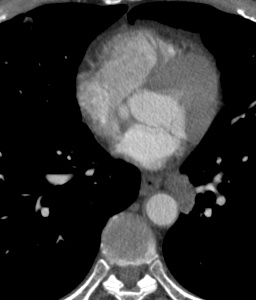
Transverse CT angiogram image through the chest.
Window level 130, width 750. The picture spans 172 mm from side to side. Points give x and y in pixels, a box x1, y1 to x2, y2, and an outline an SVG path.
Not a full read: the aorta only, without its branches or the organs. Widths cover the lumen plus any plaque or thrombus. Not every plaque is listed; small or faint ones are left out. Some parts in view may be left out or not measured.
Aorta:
Descending thoracic aorta x1=146 y1=194 x2=176 y2=224: not aneurysmal, dissected or narrowed, measuring 22 by 20 mm.
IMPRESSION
No aneurysm, dissection or stenosis here.